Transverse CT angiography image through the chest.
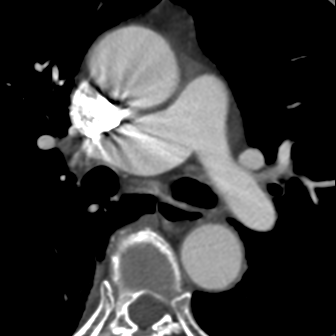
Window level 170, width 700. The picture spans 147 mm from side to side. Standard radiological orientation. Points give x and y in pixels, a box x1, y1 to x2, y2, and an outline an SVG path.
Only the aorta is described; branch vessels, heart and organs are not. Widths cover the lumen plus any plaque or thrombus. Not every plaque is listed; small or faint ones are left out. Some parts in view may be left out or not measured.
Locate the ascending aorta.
x1=91 y1=27 x2=176 y2=109.
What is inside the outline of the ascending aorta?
Contrast-filled lumen: near 290 HU.
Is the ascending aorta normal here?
Borderline in width, below aneurysm size; no dissection or stenosis.
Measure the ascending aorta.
39 x 35 mm.
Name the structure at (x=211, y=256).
Contrast-filled lumen of the descending thoracic aorta.
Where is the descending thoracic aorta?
x1=180 y1=225 x2=245 y2=289.
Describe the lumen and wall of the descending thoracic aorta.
Contrast-filled lumen: near 280 HU.
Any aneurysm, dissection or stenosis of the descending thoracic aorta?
No aneurysm, dissection or stenosis.
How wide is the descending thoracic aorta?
29 x 28 mm.